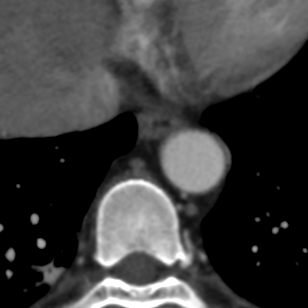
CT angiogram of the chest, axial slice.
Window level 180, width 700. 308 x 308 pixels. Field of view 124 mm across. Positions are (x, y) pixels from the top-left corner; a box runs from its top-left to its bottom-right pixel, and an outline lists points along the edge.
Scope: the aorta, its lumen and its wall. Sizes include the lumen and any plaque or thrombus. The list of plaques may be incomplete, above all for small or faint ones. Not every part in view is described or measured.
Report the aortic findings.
Descending aorta: (164, 132)-(223, 190)
- finding: normal
- size: 24 x 23 mm